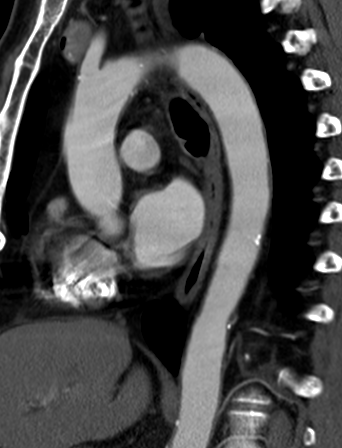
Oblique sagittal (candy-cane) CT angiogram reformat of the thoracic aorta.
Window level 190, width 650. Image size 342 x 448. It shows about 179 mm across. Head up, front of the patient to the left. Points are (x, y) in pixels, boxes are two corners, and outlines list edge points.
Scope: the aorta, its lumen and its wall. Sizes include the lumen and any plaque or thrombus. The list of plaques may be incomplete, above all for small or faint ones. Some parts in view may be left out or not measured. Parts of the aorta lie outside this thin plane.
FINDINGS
Aorta from the ascending part to the arch outline (100, 53) (97, 64) (101, 67) (125, 59) (134, 59) (145, 63) (138, 81) (133, 86) (133, 92) (127, 96) (114, 124) (112, 139) (114, 159) (112, 161) (78, 161) (66, 153) (66, 124) (73, 115) (79, 83) (76, 76) (81, 75) (82, 63) (85, 59): single lumen, without aneurysm or stenosis, up to about 26 mm wide on this picture.
Aorta from the arch to the diaphragm outline (190, 46) (222, 57) (250, 94) (267, 159) (268, 193) (263, 235) (226, 319) (230, 327) (223, 336) (217, 403) (205, 447) (172, 447) (167, 443) (178, 430) (189, 346) (234, 203) (220, 124) (179, 72) (178, 50): single lumen, without aneurysm or stenosis, greatest width here about 22 mm. Wall calcification: (228, 326); (257, 242).
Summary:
No aneurysm, dissection or stenosis here. Atherosclerosis, with aortic wall calcification.